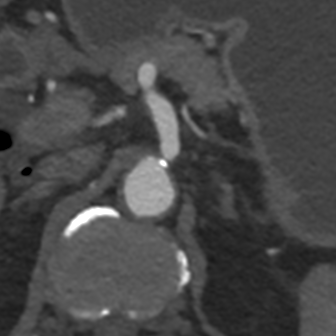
Transverse CT angiography image through the aorta.
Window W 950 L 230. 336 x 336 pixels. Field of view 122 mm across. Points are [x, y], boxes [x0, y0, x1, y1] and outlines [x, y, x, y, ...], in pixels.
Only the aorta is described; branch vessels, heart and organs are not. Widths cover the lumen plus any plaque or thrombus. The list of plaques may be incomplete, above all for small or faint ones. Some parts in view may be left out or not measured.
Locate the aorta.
[119, 153, 175, 218].
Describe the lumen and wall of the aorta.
Contrast-filled lumen: near 370 HU. Calcified plaque: [163, 163], along the anterior wall.
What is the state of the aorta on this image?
Not aneurysmal, dissected or narrowed.
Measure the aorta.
Measuring 24 by 19 mm.